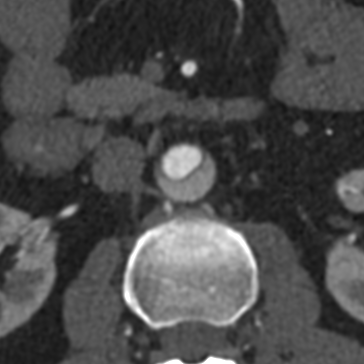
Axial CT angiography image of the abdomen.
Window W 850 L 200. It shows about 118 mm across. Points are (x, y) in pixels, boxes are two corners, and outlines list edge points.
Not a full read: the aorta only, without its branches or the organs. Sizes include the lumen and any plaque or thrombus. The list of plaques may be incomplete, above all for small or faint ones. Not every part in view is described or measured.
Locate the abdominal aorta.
(161, 145)-(212, 200).
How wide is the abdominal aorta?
Diameter about 18 mm.
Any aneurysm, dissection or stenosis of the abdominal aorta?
Dissected, with a true and a false lumen.
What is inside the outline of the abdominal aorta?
True lumen: (184, 157), along the anterior wall, about 430 HU. False lumen: (194, 186), along the posterior wall, near 220 HU.